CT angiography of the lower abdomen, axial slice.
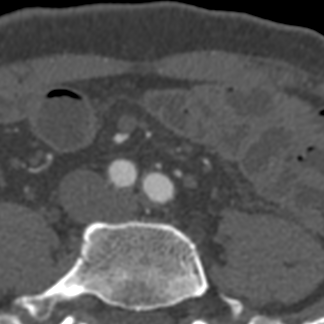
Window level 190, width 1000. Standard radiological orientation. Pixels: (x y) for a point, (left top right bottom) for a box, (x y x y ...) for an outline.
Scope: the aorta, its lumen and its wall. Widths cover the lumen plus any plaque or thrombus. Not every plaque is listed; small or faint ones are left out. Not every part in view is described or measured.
FINDINGS
Right iliac artery (109 161 134 186): single lumen, without aneurysm or stenosis.
Left iliac artery (144 173 173 202): not aneurysmal, dissected or narrowed.
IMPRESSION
No aneurysm, dissection or stenosis here.